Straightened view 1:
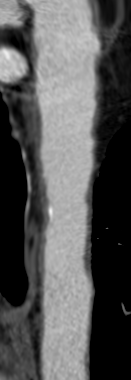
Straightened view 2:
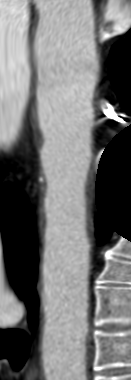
Straightened (curved planar) CT angiogram reformats of the aorta in two planes at right angles.
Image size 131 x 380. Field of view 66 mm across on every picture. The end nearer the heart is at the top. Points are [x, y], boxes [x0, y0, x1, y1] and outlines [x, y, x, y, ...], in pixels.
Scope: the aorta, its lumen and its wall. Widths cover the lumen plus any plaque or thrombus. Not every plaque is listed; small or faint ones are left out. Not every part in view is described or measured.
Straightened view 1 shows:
Aorta from the ascending part to the descending thoracic part: outline [25, 0, 85, 0, 98, 42, 92, 70, 99, 120, 83, 195, 90, 233, 88, 379, 42, 379, 46, 276, 40, 273, 46, 270, 48, 185, 41, 159, 36, 10]
- finding: single lumen, without aneurysm or stenosis
- size: up to about 28 mm wide on this picture
- non-calcified wall material: outline [86, 237, 89, 238, 87, 251, 90, 255, 89, 276, 85, 273, 82, 259]; [95, 121]
- wall calcification: [50, 211]
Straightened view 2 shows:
Aorta from the ascending part to the descending thoracic part: outline [36, 0, 89, 0, 92, 9, 97, 69, 91, 107, 99, 113, 89, 129, 83, 184, 83, 227, 93, 236, 85, 234, 94, 253, 87, 254, 86, 273, 89, 379, 40, 379, 46, 322, 40, 259, 47, 221, 45, 139, 35, 96]
- finding: not aneurysmal, dissected or narrowed
- size: up to about 29 mm wide on this picture
- non-calcified wall material: [87, 361]
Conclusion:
No aneurysm, dissection or stenosis here. Atherosclerosis, with calcified and non-calcified wall material.